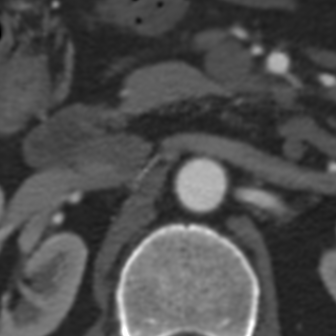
Axial CT angiogram image of the abdomen.
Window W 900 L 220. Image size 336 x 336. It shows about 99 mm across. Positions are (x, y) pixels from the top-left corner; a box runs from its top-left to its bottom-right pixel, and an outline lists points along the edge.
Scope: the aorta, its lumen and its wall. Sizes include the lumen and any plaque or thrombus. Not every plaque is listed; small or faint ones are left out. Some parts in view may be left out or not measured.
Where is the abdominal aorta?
(176, 160)-(225, 209).
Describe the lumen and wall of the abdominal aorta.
Lumen: near 400 HU.
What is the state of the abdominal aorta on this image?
No aneurysm, dissection or stenosis.
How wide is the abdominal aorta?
Measuring 15 by 15 mm.